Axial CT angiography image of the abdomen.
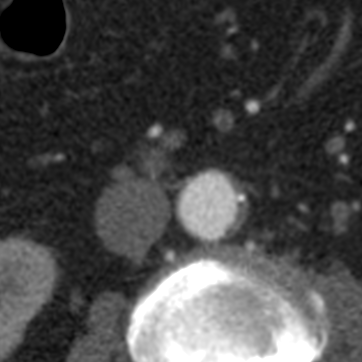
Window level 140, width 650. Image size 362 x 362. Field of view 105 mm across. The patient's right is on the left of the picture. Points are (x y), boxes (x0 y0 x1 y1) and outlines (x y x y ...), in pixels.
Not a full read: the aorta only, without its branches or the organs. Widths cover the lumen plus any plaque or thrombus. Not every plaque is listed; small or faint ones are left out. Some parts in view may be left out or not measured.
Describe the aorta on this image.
[{"segment": "abdominal aorta", "location": "(180 172 248 240)", "finding": "single lumen, without aneurysm or stenosis", "size": "about 20 mm across", "non-calcified wall material": "(239 188), on the left anterior side; (240 218), on the left posterior side"}]